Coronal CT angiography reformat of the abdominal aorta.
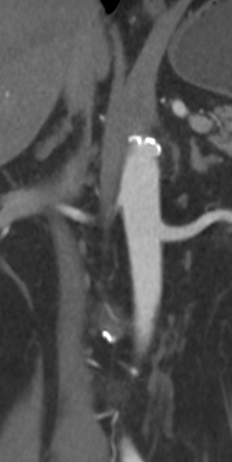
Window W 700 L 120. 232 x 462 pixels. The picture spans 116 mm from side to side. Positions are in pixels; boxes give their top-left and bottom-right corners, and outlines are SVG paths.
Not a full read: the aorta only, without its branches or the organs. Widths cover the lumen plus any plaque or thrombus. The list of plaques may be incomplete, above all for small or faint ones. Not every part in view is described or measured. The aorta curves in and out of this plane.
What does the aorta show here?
Abdominal aorta outline M132 134L150 136L161 147L160 155L155 159L158 215L166 237L158 244L159 293L147 338H140L136 325L138 313L131 255L124 211L117 202L127 156L132 150V144L127 142Z: no aneurysm, dissection or stenosis, greatest width here about 20 mm. Wall calcification: (x=139, y=140); (x=152, y=141).